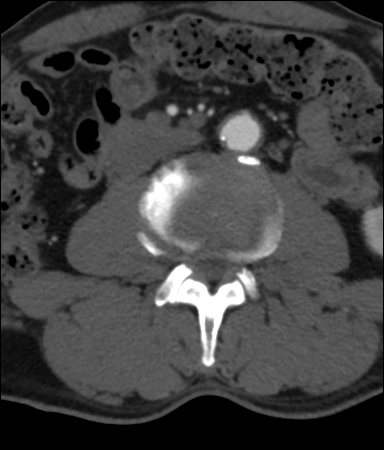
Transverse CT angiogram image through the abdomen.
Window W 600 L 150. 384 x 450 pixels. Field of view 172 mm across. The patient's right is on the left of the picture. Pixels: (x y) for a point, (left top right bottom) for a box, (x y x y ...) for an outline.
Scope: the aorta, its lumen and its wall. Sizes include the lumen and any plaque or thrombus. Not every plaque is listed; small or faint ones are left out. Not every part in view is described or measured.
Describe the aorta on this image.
Abdominal aorta outline (234 111 252 114 261 126 261 139 258 145 247 153 231 152 219 138 222 120): single lumen, without aneurysm or stenosis, about 19 mm across. Contrast-filled lumen: (241 133).